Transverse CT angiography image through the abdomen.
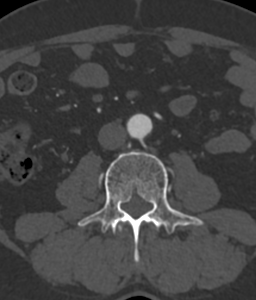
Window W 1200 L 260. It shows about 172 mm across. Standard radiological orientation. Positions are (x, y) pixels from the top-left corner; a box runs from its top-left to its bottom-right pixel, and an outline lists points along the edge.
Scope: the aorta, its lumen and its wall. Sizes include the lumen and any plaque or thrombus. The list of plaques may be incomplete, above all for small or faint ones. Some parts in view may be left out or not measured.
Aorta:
Abdominal aorta (127, 114)-(151, 138): not aneurysmal, dissected or narrowed, 17 x 16 mm.
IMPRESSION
No aneurysm, dissection or stenosis here.